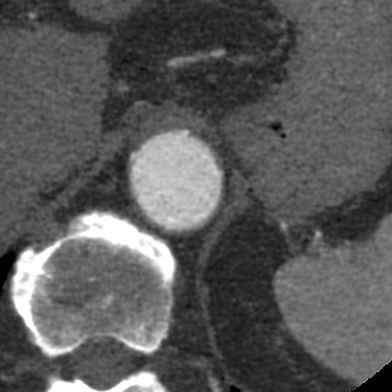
Axial CT image of the aorta.
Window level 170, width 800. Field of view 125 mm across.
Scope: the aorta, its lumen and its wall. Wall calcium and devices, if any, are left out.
Arterial phase. Attenuation in the aorta is near 360 HU.